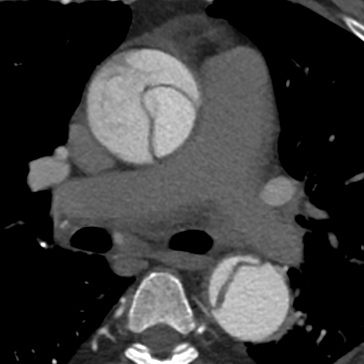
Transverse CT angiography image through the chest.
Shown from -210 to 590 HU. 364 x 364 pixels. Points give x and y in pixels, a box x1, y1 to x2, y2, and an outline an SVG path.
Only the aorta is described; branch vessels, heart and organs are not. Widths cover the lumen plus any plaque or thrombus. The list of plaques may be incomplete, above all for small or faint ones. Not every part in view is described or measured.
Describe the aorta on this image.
Ascending aorta: outline M142 49H154L178 59L194 78L201 99L191 130L184 142L176 150L163 156H156L149 163L129 162L109 151L90 130L87 118V97L90 84L97 73L108 63H118L130 51Z
- finding: dissection, with two lumens
- true lumen: (x=170, y=107), on the left posterior side
- false lumen: (x=118, y=110), about 320 HU
Descending aorta: outline M232 255H250L261 262L277 266L284 273L285 287L292 295L291 310L294 318L279 335L260 341L239 339L226 332L211 313L209 280L218 264Z
- finding: dissection, with two lumens
- true lumen: (x=221, y=274), on the right anterior side
- false lumen: outline M266 263L277 266L284 273V284L289 295L287 313L277 330L268 337L260 341L239 339L219 325L214 313L224 301L225 286L231 278L241 274L249 266H261Z, near 370 HU
- non-calcified wall material: outline M288 310L294 314L292 322L279 335L272 337L283 323Z, on the left posterior side
Stanford type A dissection, since it involves the ascending aorta.